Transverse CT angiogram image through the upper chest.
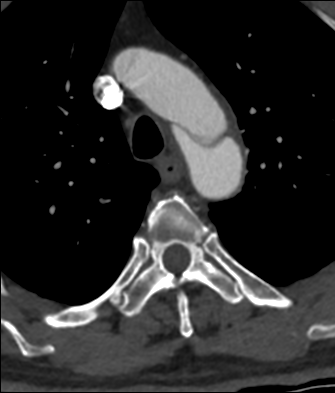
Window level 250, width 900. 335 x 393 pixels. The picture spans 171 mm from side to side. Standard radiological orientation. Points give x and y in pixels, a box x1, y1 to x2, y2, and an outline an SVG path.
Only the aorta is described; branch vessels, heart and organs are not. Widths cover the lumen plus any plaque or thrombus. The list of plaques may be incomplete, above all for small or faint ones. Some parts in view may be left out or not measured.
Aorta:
Aortic arch outline M131 47H143L176 60L190 69L218 102L227 122V133L239 146L243 159V174L240 184L227 197H203L195 189L185 158L169 122L111 76V67L115 57Z: partly dissected, seen along its length, about 28 mm in width. True lumen: outline M131 47H143L167 55L190 69L203 82L223 110L227 122V129L215 146H202L190 134L187 127L173 125L171 121L159 116L130 89L115 80L117 78L111 71L113 61L120 52Z, about 390 HU. False lumen: outline M173 126L187 128L189 134L202 147H215L224 136H228L239 146L243 159L241 165L243 170L240 184L230 195L222 198H208L203 197L195 189L185 158L173 134Z, near 420 HU.
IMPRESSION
Dissection in part of the aortic arch.